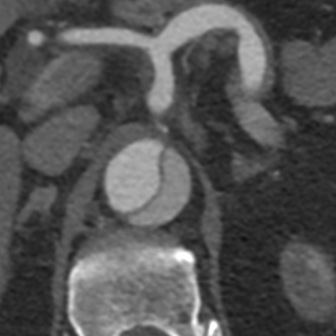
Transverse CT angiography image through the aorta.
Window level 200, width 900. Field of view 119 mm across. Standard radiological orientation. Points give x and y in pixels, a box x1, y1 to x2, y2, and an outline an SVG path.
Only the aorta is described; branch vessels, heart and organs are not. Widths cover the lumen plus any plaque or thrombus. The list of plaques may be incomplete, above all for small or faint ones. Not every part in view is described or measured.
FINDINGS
Aorta x1=106 y1=141 x2=188 y2=223: dissection, with two lumens, measuring 30 by 29 mm. True lumen: (x=132, y=177), on the right anterior side. False lumen: (x=172, y=194), along the left posterior wall, near 230 HU.
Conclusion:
Dissection of the aorta.